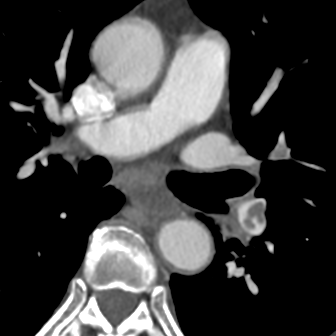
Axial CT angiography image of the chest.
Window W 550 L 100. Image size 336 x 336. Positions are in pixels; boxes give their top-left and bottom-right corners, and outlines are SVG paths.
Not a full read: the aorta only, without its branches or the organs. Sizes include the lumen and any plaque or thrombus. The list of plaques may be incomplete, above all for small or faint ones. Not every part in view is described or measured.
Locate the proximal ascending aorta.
x1=93 y1=16 x2=165 y2=96.
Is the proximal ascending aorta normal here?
Single lumen, without aneurysm or stenosis.
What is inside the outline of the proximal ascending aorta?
Contrast-filled lumen: about 230 HU.
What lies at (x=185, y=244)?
Contrast-filled lumen of the descending aorta.
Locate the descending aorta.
x1=155 y1=216 x2=213 y2=274.
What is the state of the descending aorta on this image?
Single lumen, without aneurysm or stenosis.
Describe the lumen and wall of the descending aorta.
Contrast-filled lumen: (x=185, y=244), near 230 HU. Non-calcified wall material: outline M157 235L164 261L167 259L180 269H194L195 272L176 274L168 270L155 253Z, on the right posterior side, near 60 HU.